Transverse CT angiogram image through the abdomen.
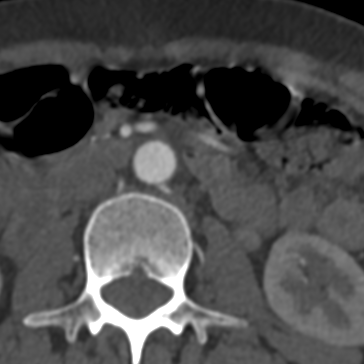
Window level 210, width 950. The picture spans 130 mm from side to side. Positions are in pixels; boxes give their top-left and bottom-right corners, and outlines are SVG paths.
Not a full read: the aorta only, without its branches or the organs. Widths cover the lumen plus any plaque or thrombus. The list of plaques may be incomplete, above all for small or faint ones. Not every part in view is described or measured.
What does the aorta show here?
Abdominal aorta: outline M148 142L165 143L175 157L173 172L159 184L142 180L134 170V156Z
- finding: normal
- size: about 15 mm across